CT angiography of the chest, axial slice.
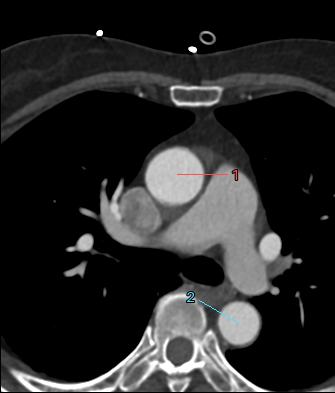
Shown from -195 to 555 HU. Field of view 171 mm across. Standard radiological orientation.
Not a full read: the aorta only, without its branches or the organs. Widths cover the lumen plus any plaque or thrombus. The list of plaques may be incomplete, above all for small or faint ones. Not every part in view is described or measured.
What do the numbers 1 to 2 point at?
1. Contrast-filled lumen of the ascending aorta.
2. Contrast-filled lumen of the descending aorta.
No aneurysm, dissection or stenosis here.